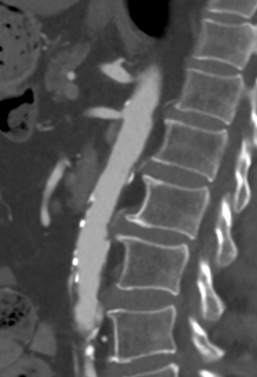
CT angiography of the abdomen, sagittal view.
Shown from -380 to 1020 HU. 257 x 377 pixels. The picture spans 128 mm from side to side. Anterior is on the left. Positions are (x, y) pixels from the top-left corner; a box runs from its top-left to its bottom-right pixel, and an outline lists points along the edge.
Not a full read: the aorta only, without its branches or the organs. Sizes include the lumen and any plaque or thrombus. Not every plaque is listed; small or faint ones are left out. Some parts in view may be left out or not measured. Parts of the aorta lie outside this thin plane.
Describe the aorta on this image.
Aorta from the diaphragm to the abdominal part outline (139, 71) (157, 71) (158, 100) (130, 169) (132, 179) (120, 189) (106, 225) (111, 245) (96, 295) (102, 320) (90, 342) (94, 348) (84, 350) (89, 332) (73, 327) (73, 250) (89, 194) (123, 123) (120, 110) (140, 85): single lumen, without aneurysm or stenosis, up to about 16 mm wide on this picture. Wall calcification: (75, 261); (77, 279); (82, 223); (92, 198); (127, 103); (130, 179).